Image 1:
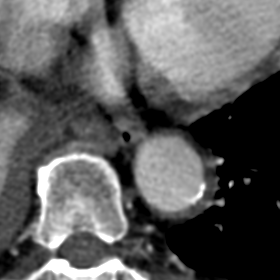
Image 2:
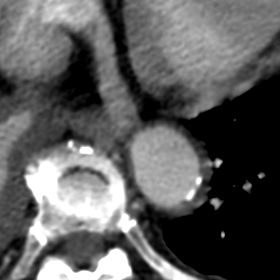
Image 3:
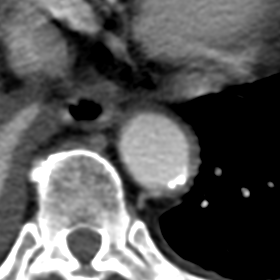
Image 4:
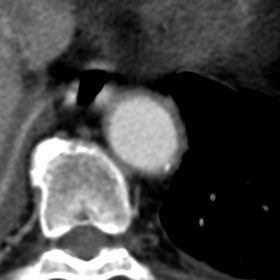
Axial CT angiography series of the aorta from top to bottom.
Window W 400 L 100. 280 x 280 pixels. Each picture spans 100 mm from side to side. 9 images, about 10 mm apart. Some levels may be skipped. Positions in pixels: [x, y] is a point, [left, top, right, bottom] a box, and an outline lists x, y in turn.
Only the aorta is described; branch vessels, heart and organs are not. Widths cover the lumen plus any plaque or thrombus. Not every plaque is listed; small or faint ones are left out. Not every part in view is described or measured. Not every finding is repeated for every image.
Image 2. Descending thoracic aorta [132, 130, 200, 204]: no aneurysm, dissection or stenosis, short axis about 22 mm (oblique cut). Wall calcification: [198, 180], on the left posterior side.
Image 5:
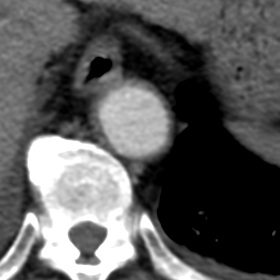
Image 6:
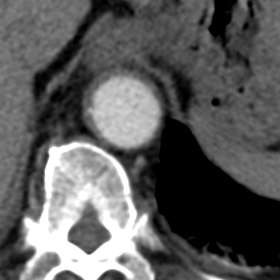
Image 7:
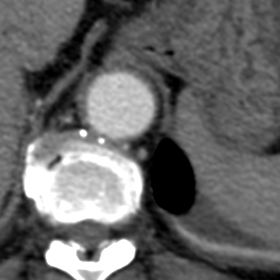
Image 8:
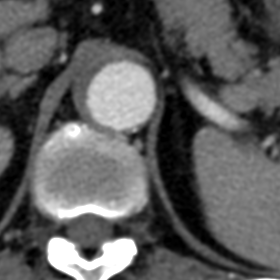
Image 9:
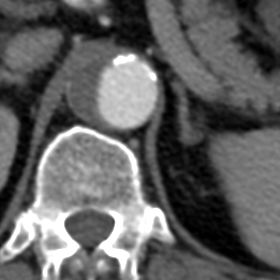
Image 9. Aorta [73, 53, 157, 131]: dissection, 31 x 28 mm. True lumen: [126, 96], on the left side. Non-calcified plaque or thrombus: [86, 90], along the right wall. Wall calcification: [121, 59], on the anterior side; [153, 76], on the left anterior side.
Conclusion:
Dissection of the aorta, seen from images 8 to 9, widest on image 9 (short axis about 28 mm). Calcified and non-calcified wall material.